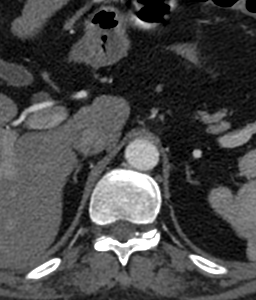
Transverse CT angiography image through the aorta.
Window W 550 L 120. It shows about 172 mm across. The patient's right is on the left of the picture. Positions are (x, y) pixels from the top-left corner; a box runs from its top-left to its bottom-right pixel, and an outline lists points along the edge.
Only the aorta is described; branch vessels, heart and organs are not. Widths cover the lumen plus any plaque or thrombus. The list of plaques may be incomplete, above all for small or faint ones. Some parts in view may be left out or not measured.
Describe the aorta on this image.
Aorta (126, 140)-(157, 169): normal, measuring 22 by 19 mm.